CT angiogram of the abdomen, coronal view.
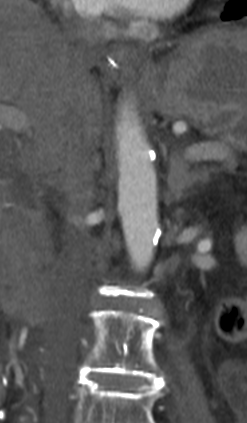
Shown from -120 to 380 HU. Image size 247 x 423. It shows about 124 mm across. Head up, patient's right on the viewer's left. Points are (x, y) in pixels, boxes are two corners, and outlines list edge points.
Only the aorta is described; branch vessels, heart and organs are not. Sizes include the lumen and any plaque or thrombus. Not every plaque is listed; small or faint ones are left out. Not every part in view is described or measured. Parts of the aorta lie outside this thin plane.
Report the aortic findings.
Aorta from the diaphragm to the abdominal part outline (123, 115) (130, 115) (136, 120) (141, 139) (154, 153) (149, 164) (155, 177) (155, 220) (161, 229) (161, 234) (158, 245) (151, 248) (149, 260) (145, 264) (137, 264) (133, 260) (123, 217) (119, 210) (121, 159) (119, 157) (118, 126) (124, 120): no aneurysm, dissection or stenosis, only partly in this plane. Wall calcification: (152, 155); (155, 240).